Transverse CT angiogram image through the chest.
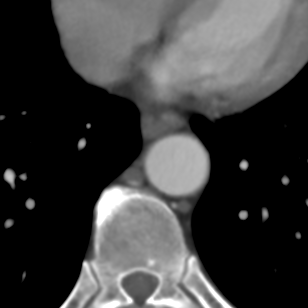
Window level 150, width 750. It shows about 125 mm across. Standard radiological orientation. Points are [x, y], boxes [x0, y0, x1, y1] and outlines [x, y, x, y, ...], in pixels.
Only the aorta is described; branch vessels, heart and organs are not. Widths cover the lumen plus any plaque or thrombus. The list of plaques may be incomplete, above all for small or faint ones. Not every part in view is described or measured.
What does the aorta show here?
Descending aorta: [147, 135, 206, 194]
- finding: single lumen, without aneurysm or stenosis
- size: measuring 25 by 24 mm
- lumen: near 290 HU